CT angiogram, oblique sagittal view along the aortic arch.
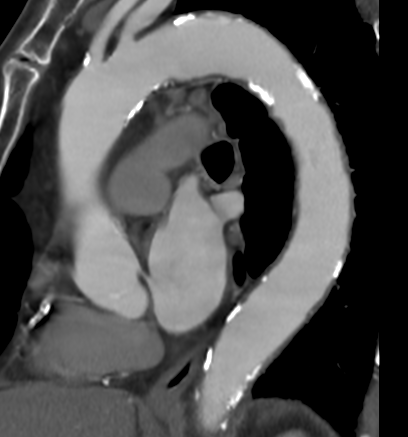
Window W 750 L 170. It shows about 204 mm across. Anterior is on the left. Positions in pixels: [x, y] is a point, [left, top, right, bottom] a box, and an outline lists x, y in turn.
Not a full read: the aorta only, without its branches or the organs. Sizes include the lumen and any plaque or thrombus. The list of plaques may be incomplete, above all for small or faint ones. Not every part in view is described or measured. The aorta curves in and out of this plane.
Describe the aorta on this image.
Aorta from the ascending part to the descending thoracic part [58, 11, 351, 430]: mildly dilated in the descending part. Calcified plaque: [139, 105]; [180, 20]; [239, 394]; [265, 96]; [306, 81]; [335, 274].